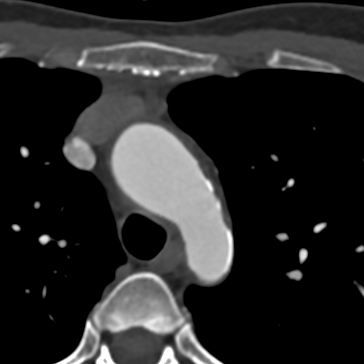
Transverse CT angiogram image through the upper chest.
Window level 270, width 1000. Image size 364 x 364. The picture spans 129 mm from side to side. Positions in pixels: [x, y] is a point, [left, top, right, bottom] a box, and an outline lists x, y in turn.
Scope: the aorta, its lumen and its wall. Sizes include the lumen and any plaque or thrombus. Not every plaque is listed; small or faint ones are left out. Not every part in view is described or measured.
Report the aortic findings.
Aortic arch outline [133, 126, 160, 127, 172, 135, 193, 158, 203, 162, 203, 168, 216, 183, 216, 193, 223, 203, 222, 219, 231, 230, 231, 259, 220, 276, 204, 278, 188, 262, 187, 240, 181, 226, 174, 219, 137, 202, 118, 181, 113, 166, 115, 146]: no aneurysm, dissection or stenosis, seen along its length, about 25 mm in width. Patent lumen: about 480 HU. Calcified plaque: [209, 186]; [217, 205]; [229, 237].